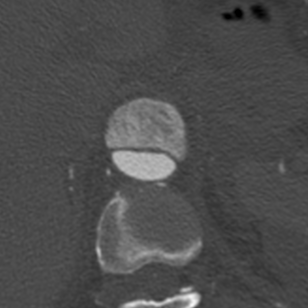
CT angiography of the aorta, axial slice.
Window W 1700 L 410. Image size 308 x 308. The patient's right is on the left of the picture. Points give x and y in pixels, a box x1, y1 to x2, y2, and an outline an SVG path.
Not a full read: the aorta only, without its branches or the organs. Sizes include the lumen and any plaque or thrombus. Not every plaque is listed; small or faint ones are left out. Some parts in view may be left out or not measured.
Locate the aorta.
x1=105 y1=98 x2=185 y2=184.
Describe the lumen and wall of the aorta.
True lumen: (x=146, y=166), on the posterior side, about 720 HU. False lumen: outline M137 98L166 102L181 115L185 131L183 157L150 146H131L124 150L107 146L105 134L108 120L120 106Z, along the anterior wall, about 370 HU.
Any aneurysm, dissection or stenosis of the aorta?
Dissected, with a true and a false lumen.